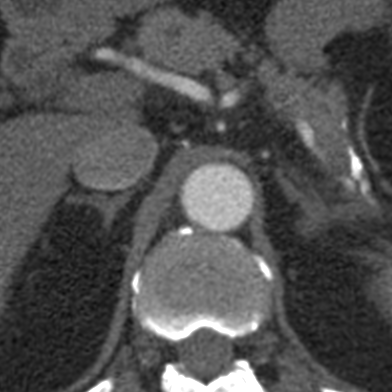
Transverse CT angiography image through the aorta.
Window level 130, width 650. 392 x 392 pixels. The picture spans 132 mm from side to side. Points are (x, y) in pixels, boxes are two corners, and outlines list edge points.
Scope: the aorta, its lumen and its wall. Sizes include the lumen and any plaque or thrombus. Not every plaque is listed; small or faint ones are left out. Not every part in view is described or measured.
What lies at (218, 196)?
Patent lumen of the aorta.
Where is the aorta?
(182, 165)-(253, 229).
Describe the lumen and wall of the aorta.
Patent lumen: near 260 HU.
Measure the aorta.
24 x 22 mm.
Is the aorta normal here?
Single lumen, without aneurysm or stenosis.